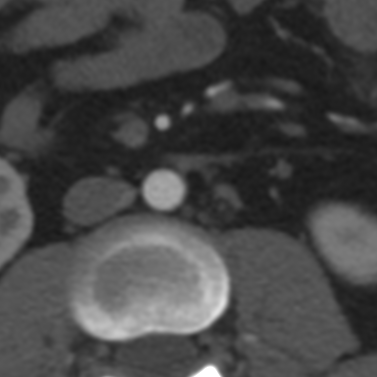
CT angiography of the abdomen, axial slice.
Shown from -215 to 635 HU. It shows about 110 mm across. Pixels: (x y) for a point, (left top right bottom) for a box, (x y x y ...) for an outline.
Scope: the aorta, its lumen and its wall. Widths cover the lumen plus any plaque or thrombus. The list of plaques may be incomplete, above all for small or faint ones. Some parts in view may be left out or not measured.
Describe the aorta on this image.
Abdominal aorta (144 171 182 207): normal, 11 x 11 mm.